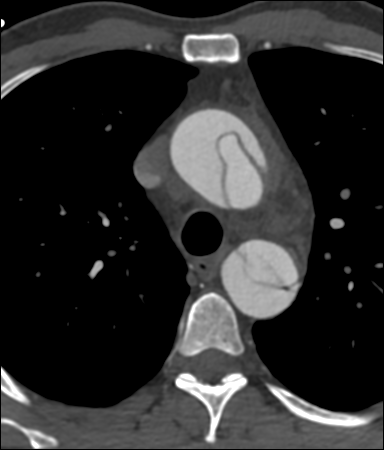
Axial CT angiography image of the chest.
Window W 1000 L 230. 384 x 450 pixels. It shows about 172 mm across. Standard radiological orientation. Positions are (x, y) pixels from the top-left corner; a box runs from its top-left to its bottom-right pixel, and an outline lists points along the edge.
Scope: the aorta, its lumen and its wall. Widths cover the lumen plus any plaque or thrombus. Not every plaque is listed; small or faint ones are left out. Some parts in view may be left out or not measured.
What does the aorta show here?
Ascending aorta outline (200, 111) (229, 113) (240, 120) (257, 141) (264, 166) (258, 173) (261, 183) (260, 197) (251, 206) (221, 206) (204, 197) (177, 171) (171, 158) (174, 132) (184, 119): dissected, with a true and a false lumen, short axis about 37 mm (oblique cut). True lumen: (243, 185), on the left posterior side, about 440 HU. False lumen: (196, 151), along the right anterior wall, about 430 HU.
Descending thoracic aorta outline (251, 240) (261, 240) (279, 246) (290, 257) (296, 269) (296, 290) (290, 302) (279, 311) (264, 317) (255, 317) (243, 312) (228, 293) (222, 276) (222, 266) (227, 258): dissected, with a true and a false lumen, 35 x 32 mm. True lumen: (270, 264), on the left anterior side. False lumen: outline (233, 252) (237, 252) (246, 267) (263, 284) (274, 286) (278, 290) (293, 290) (294, 295) (290, 302) (279, 311) (264, 317) (255, 317) (243, 312) (228, 293) (222, 276) (222, 266), along the right posterior wall, near 410 HU.
Stanford type A dissection, since it involves the ascending aorta.